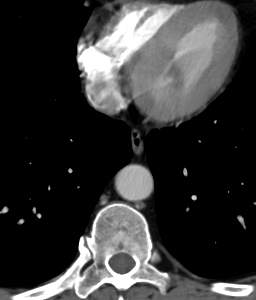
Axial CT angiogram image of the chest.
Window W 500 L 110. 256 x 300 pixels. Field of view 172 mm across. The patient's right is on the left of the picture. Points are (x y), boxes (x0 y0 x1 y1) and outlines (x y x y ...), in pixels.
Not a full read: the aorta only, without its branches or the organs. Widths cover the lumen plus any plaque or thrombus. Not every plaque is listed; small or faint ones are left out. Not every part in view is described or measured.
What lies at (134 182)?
Contrast-filled lumen of the descending thoracic aorta.
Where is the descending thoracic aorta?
(118 166 151 199).
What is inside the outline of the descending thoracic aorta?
Contrast-filled lumen: about 200 HU.
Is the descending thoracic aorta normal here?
No aneurysm, dissection or stenosis.
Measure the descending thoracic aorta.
Diameter about 23 mm.